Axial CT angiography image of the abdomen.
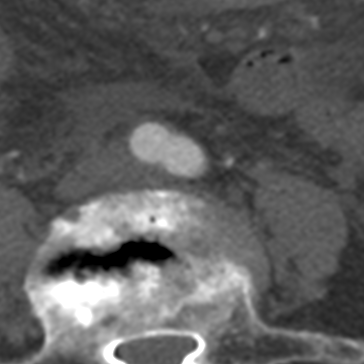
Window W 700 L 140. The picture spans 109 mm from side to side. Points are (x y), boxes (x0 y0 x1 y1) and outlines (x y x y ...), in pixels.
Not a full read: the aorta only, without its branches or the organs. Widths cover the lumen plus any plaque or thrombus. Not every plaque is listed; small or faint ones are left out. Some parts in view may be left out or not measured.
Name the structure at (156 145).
Lumen of the abdominal aorta.
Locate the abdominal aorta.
Outline (143 125 162 127 170 136 184 136 200 152 200 164 191 173 173 173 162 162 139 157 134 152 134 136).
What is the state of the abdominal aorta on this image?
Without aneurysm or stenosis.
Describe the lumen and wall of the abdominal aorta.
Lumen: about 240 HU.
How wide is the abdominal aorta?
At or near the bifurcation, short axis about 11 mm.